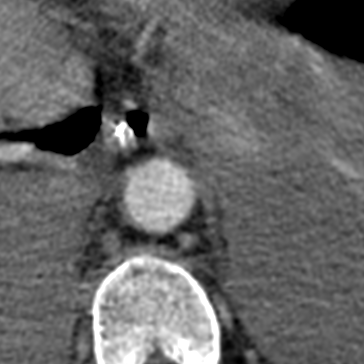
Axial CT angiography image of the aorta.
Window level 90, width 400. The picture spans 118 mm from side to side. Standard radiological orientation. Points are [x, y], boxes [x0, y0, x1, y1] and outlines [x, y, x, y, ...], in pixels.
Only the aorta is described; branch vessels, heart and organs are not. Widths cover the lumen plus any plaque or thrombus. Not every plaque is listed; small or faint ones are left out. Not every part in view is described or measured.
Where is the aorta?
[124, 157, 195, 231].
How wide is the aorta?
About 24 mm across.
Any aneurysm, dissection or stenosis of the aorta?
Single lumen, without aneurysm or stenosis.
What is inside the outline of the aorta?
Patent lumen: about 180 HU.